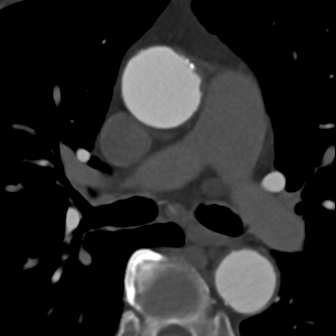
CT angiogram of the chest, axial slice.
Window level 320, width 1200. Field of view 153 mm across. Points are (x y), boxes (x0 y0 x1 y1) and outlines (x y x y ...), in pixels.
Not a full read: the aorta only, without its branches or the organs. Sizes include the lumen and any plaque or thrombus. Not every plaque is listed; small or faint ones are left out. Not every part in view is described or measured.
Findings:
Proximal ascending aorta (122 47 200 127): slightly wide (borderline), with no dissection or stenosis, measuring 38 by 36 mm. Wall calcification: (191 66), on the left anterior side.
Descending thoracic aorta (216 250 275 312): single lumen, without aneurysm or stenosis, measuring 29 by 27 mm. Contrast-filled lumen: about 450 HU.
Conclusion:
Borderline calibre of the proximal ascending aorta. Aortic wall calcification.